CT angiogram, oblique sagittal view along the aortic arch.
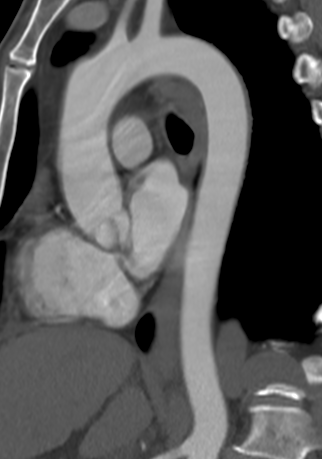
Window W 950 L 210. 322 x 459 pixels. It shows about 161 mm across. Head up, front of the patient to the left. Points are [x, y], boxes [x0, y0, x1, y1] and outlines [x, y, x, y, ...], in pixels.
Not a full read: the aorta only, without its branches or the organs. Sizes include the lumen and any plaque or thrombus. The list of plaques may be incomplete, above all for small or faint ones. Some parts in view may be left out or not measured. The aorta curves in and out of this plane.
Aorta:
Aorta from the ascending part to the diaphragm [61, 15, 246, 458]: normal, up to about 26 mm wide on this picture.
IMPRESSION
Normal aorta here.